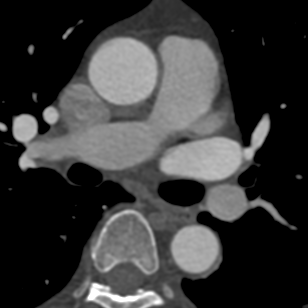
Axial CT angiography image of the chest.
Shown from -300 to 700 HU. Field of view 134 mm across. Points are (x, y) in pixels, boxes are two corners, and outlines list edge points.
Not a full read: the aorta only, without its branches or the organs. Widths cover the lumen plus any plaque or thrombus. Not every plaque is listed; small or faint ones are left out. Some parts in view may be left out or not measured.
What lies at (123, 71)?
Patent lumen of the proximal ascending aorta.
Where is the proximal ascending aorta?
(88, 38)-(157, 103).
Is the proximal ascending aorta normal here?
Not aneurysmal, dissected or narrowed.
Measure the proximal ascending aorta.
About 29 mm across.
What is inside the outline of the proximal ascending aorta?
Patent lumen: near 370 HU.
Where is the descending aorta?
(172, 226)-(217, 271).
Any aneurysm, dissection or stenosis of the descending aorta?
Single lumen, without aneurysm or stenosis.
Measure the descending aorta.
About 20 mm across.
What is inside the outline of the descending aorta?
Patent lumen: near 360 HU.